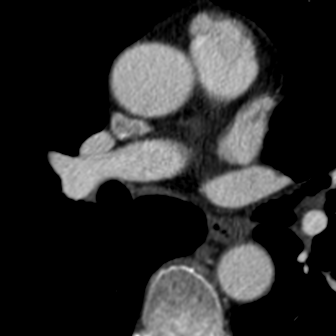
Axial CT angiography image of the chest.
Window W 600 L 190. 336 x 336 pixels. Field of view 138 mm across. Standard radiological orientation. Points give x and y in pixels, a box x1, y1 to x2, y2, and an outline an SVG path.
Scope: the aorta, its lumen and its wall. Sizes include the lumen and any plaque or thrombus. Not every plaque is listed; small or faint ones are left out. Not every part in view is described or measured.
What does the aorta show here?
Ascending aorta: x1=111 y1=43 x2=197 y2=115
- finding: no aneurysm, dissection or stenosis
- size: diameter about 32 mm
- lumen: about 290 HU
Descending thoracic aorta: x1=217 y1=245 x2=270 y2=300
- finding: single lumen, without aneurysm or stenosis
- size: about 22 mm across